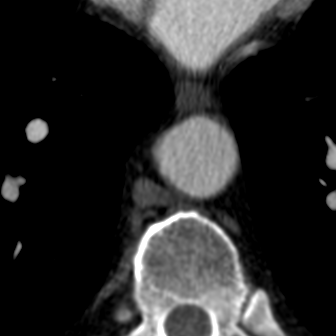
Transverse CT angiogram image through the chest.
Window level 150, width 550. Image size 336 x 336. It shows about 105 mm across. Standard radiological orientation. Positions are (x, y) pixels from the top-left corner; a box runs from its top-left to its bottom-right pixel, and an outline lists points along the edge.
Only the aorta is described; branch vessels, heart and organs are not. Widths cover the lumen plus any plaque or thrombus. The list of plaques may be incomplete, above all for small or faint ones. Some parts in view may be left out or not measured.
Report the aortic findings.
Descending aorta (160, 119)-(233, 195): not aneurysmal, dissected or narrowed, about 23 mm across. Patent lumen: near 200 HU.